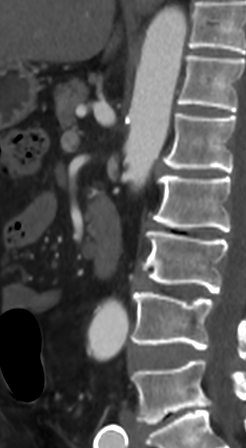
CT angiogram of the abdomen, sagittal view.
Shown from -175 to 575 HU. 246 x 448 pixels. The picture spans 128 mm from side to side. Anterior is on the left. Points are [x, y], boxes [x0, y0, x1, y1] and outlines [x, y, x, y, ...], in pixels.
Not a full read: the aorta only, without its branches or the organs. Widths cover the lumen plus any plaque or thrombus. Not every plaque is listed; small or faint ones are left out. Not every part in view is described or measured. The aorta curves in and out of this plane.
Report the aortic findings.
[{"segment": "aorta from the descending thoracic part to the abdominal part", "location": "outline [166, 7, 176, 7, 180, 10, 186, 23, 182, 56, 171, 102, 166, 137, 144, 183, 134, 185, 132, 180, 126, 180, 123, 175, 128, 168, 124, 162, 126, 155, 124, 146, 130, 131, 126, 114, 131, 108, 136, 68, 140, 62, 146, 30, 158, 13]", "finding": "not aneurysmal, dissected or narrowed", "size": "greatest width here about 22 mm", "wall calcification": "[127, 120]"},
{"segment": "abdominal aorta", "location": "outline [108, 299, 114, 299, 125, 309, 129, 329, 122, 347, 113, 356, 101, 361, 91, 361, 93, 355, 89, 354, 87, 349, 88, 329, 96, 315, 96, 309]", "finding": "not aneurysmal, dissected or narrowed", "size": "up to about 20 mm wide on this picture"}]